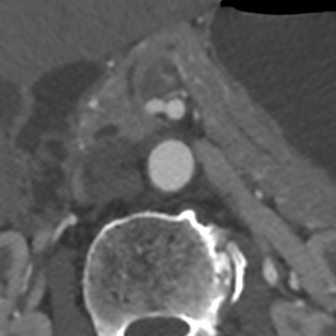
CT angiography of the abdomen, axial slice.
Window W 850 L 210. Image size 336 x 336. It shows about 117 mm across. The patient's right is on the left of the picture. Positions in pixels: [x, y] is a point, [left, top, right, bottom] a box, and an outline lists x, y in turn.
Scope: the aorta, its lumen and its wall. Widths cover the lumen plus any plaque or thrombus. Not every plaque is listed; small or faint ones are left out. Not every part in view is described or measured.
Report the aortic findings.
[{"segment": "abdominal aorta", "location": "outline [163, 143, 181, 143, 191, 155, 189, 176, 175, 188, 164, 188, 152, 178, 150, 158]", "finding": "not aneurysmal, dissected or narrowed", "size": "about 16 mm across"}]